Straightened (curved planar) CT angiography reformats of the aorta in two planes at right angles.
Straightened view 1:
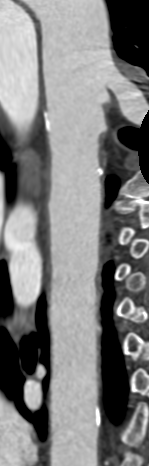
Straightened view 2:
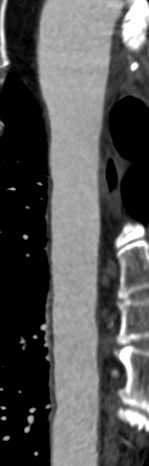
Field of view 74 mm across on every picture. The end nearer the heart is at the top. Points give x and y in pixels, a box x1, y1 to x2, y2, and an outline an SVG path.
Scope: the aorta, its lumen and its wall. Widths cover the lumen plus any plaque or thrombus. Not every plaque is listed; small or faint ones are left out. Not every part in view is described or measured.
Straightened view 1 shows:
Aorta from the ascending part to the descending thoracic part outline M33 0H102L111 58L119 73L106 115L104 192L99 206L100 266L96 267L102 293L94 304L100 413L96 465H51L52 272L46 265L51 249L52 156L46 122L40 121L38 108L46 88L42 26L27 5Z: slightly wide in the ascending part (borderline), with no dissection or stenosis, greatest width here about 36 mm. Non-calcified wall material: (x=49, y=265); outline M96 274L100 276L98 283L100 295L96 293L94 279Z; outline M101 133L104 134L103 149L106 154L104 167L99 164L98 160V139Z. Calcified plaque: (x=98, y=420); (x=100, y=171).
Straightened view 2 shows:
Aorta from the ascending part to the descending thoracic part outline M46 0H122L110 37L97 147L96 465H52L51 459L53 403L49 390L55 359L53 308L47 302L53 286L52 250L47 249L50 147L37 59Z: slightly wide in the ascending part (borderline), with no dissection or stenosis, up to about 36 mm wide on this picture. Non-calcified wall material: (x=50, y=299); (x=53, y=398).
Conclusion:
Borderline calibre of the ascending aorta. Atherosclerosis, with calcified and non-calcified wall material.